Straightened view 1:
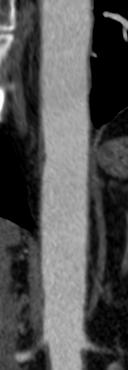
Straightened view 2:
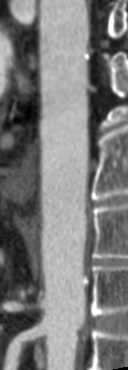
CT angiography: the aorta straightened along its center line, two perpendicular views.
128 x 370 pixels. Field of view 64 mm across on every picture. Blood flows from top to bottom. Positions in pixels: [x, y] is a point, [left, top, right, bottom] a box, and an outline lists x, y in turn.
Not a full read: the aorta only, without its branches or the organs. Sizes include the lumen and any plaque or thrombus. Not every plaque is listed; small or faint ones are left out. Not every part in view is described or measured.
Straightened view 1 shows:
[{"segment": "aorta from the descending thoracic part to the abdominal part", "location": "[39, 0, 89, 369]", "finding": "single lumen, without aneurysm or stenosis", "size": "up to about 24 mm wide on this picture", "non-calcified wall material": "[43, 158]; [49, 361]"}]
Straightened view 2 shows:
[{"segment": "aorta from the descending thoracic part to the abdominal part", "location": "[39, 0, 90, 369]", "finding": "no aneurysm, dissection or stenosis", "size": "greatest width here about 23 mm", "non-calcified wall material": "[79, 349]; [86, 249]", "calcified plaque": "[85, 281]; [86, 56]"}]
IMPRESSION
No aneurysm, dissection or stenosis here. Atherosclerosis, with calcified and non-calcified wall material.